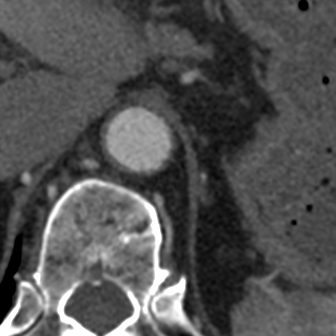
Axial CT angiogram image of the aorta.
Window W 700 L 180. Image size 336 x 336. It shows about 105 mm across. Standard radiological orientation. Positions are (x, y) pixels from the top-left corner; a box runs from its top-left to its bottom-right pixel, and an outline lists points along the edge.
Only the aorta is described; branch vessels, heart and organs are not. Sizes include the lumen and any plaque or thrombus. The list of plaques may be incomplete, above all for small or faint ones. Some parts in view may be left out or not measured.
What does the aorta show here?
Aorta: (108, 108)-(167, 168)
- finding: single lumen, without aneurysm or stenosis
- size: 20 x 18 mm
- contrast-filled lumen: about 260 HU